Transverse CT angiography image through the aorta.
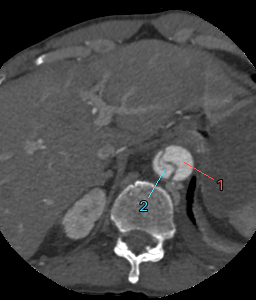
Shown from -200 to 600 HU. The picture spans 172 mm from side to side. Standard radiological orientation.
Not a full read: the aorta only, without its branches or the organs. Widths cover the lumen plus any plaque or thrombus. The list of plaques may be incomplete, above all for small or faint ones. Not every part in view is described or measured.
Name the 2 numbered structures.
1. False lumen of the aorta.
2. True lumen of the aorta.
Dissection of the aorta.